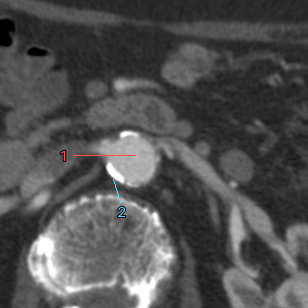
CT angiography of the abdomen, axial slice.
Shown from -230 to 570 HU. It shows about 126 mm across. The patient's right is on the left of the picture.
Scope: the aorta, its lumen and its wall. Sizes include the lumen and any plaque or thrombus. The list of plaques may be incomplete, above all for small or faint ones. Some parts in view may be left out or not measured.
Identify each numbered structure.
1. Lumen of the abdominal aorta.
2. Calcified plaque in the abdominal aorta.
No aneurysm, dissection or stenosis here. Atherosclerosis, with aortic wall calcification.